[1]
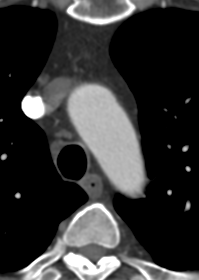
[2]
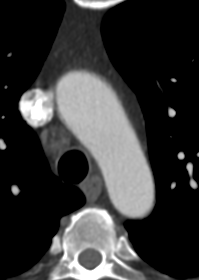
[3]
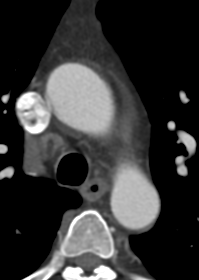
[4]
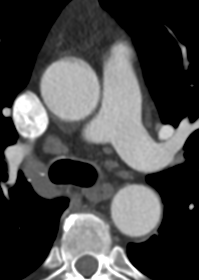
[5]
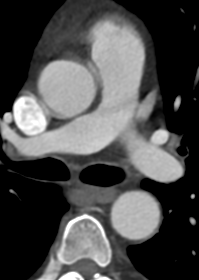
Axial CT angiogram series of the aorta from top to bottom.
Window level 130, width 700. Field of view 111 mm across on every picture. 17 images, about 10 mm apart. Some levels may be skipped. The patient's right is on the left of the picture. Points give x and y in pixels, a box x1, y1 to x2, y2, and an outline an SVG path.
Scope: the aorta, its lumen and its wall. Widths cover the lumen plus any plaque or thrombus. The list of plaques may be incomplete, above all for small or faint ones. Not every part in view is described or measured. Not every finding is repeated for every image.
Image 1. Aortic arch outline M84 85H97L106 89L128 119L136 139L142 168V181L134 191L121 190L110 179L73 123L68 110V101L71 95Z: unremarkable, seen along its length, about 26 mm in width.
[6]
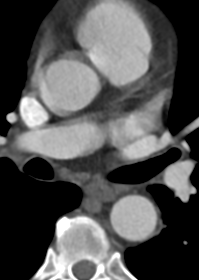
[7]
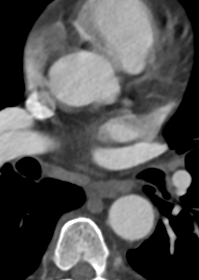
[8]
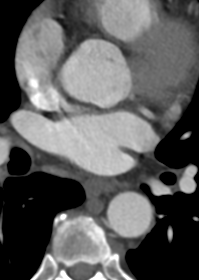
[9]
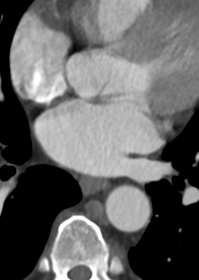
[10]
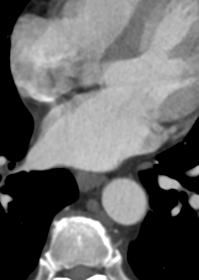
Image 6. Ascending aorta x1=41 y1=61 x2=97 y2=109: not aneurysmal, dissected or narrowed, 31 x 27 mm. Descending aorta x1=112 y1=196 x2=155 y2=238: normal, measuring 25 by 24 mm.
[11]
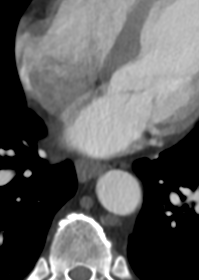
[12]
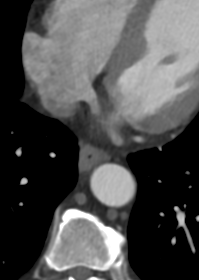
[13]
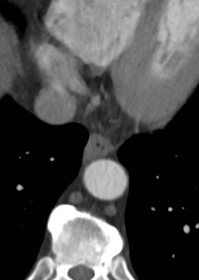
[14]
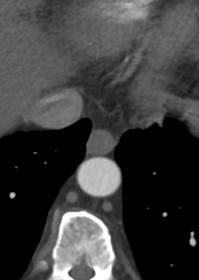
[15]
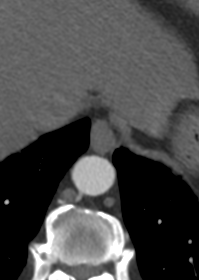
Image 15. Descending aorta x1=73 y1=157 x2=113 y2=194: unremarkable, measuring 23 by 21 mm.
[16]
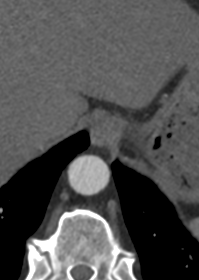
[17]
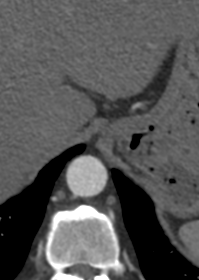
Image 16. Descending aorta x1=69 y1=156 x2=107 y2=193: unremarkable, 22 x 21 mm.
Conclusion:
Borderline calibre of the proximal ascending aorta, seen on image 8. No dissection or stenosis on these images.